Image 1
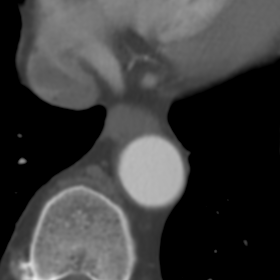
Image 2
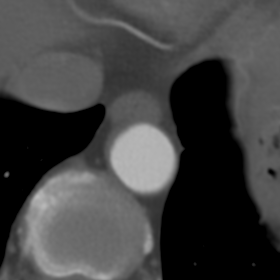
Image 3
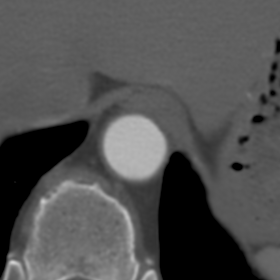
Axial CT angiography series of the aorta from top to bottom.
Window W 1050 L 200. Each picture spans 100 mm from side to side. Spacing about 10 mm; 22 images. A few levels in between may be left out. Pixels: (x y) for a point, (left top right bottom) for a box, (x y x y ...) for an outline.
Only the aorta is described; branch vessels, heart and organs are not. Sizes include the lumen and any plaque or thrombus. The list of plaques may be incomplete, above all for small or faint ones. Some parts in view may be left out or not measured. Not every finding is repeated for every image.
Image 2. Aorta (110 124 173 191): not aneurysmal, dissected or narrowed, 24 x 22 mm.
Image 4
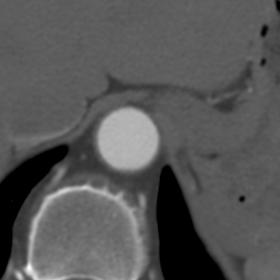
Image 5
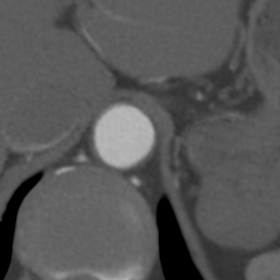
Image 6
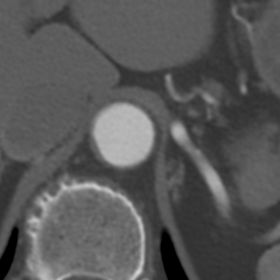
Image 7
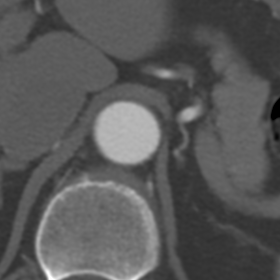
Image 5. Aorta (95 105 152 166): not aneurysmal, dissected or narrowed, 22 x 21 mm.
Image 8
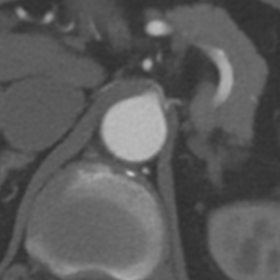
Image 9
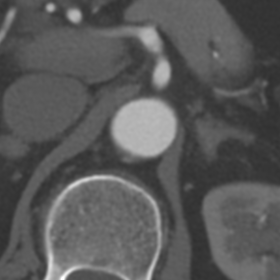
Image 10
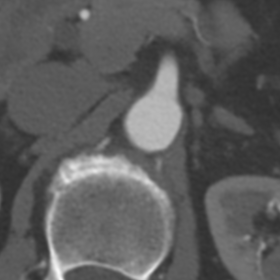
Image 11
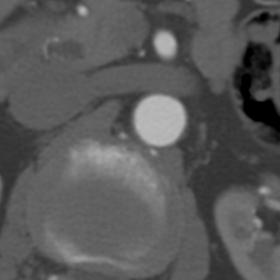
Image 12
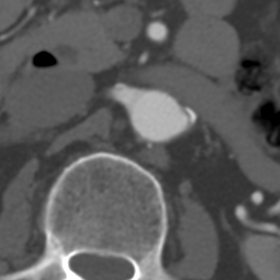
Image 8. Aorta (102 94 165 161): no aneurysm, dissection or stenosis, diameter about 24 mm.
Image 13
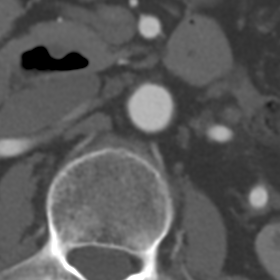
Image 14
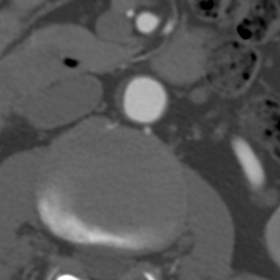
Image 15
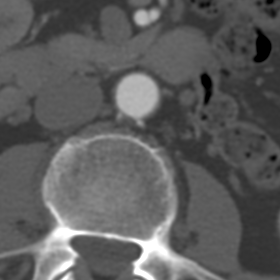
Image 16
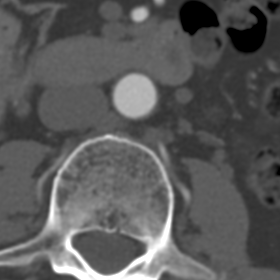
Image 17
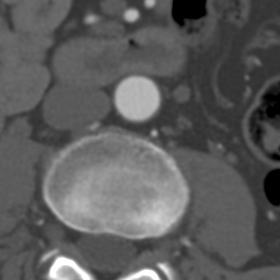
Image 17. Abdominal aorta (116 77 158 119): not aneurysmal, dissected or narrowed, measuring 16 by 15 mm.
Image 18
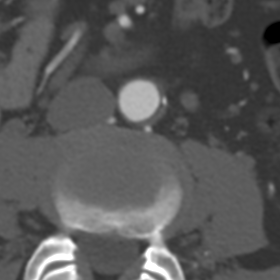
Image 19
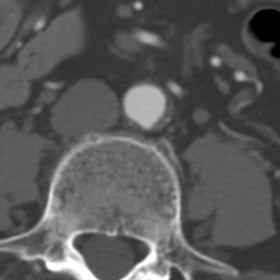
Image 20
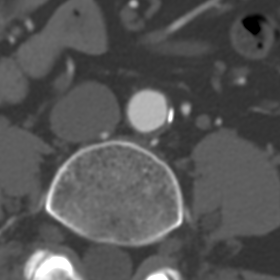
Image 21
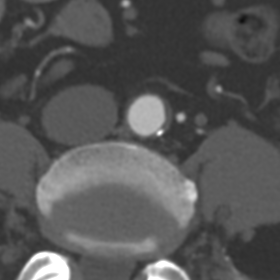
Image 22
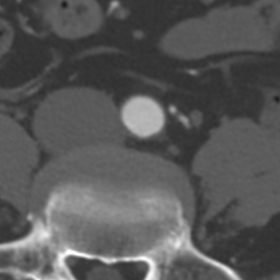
Image 19. Abdominal aorta (125 85 163 127): single lumen, without aneurysm or stenosis, about 14 mm across.
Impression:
No aneurysm, dissection or stenosis on these images. Atherosclerosis, with calcified plaque and non-calcified plaque or thrombus.